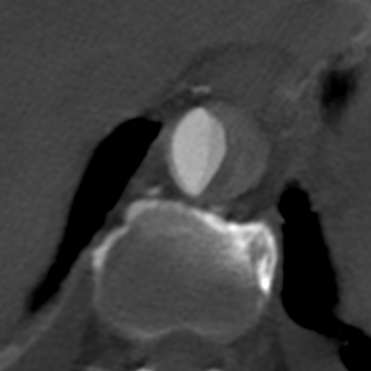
Transverse CT angiography image through the aorta.
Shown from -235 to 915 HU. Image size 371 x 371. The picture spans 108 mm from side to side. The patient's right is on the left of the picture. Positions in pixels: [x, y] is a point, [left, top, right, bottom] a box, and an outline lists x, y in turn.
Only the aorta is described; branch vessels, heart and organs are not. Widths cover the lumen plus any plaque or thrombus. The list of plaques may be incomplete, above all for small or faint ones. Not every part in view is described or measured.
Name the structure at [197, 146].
True lumen of the aorta.
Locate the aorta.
[169, 108, 255, 194].
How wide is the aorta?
Measuring 27 by 25 mm.
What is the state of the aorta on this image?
Dissection.
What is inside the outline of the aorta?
True lumen: [197, 146], along the right wall, near 520 HU. Non-calcified wall material: [239, 155], on the left side.